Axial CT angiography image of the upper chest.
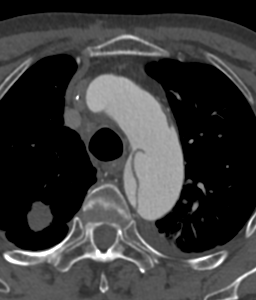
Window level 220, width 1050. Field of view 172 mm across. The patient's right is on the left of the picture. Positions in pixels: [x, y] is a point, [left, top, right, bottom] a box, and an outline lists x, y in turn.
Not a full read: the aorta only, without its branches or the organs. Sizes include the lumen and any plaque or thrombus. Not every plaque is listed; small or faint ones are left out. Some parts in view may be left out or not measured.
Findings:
Aortic arch outline [105, 74, 124, 77, 150, 94, 160, 105, 167, 123, 176, 133, 182, 155, 182, 182, 172, 206, 155, 219, 142, 217, 126, 194, 124, 169, 132, 151, 126, 134, 109, 115, 103, 111, 92, 111, 86, 103, 89, 84, 98, 76]: partly dissected, cut lengthwise, about 39 mm wide. True lumen: [137, 114]. False lumen: [161, 176], about 360 HU.
Conclusion:
Dissection in part of the aortic arch.